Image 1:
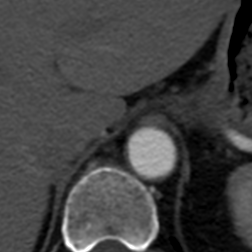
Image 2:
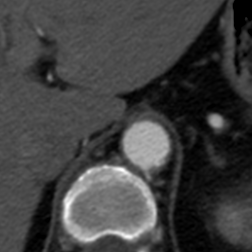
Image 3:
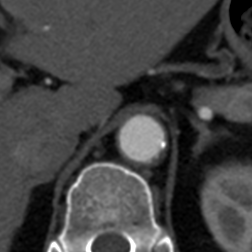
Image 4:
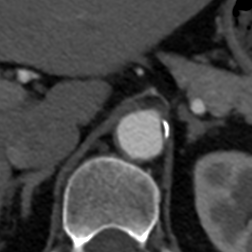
Consecutive axial CT angiogram images running from head to feet.
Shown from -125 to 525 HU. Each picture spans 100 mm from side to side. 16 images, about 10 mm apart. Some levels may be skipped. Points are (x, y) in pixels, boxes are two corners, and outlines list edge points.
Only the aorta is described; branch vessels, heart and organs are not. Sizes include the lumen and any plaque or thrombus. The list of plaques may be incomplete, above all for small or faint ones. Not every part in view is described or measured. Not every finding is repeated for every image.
Image 4. Abdominal aorta (118, 112)-(170, 155): single lumen, without aneurysm or stenosis, measuring 21 by 18 mm. Wall calcification: (166, 126), on the left side.
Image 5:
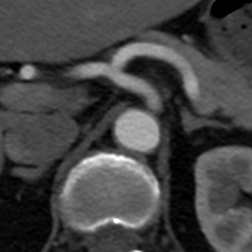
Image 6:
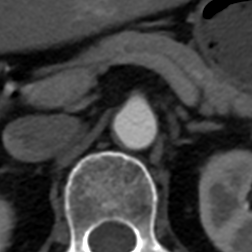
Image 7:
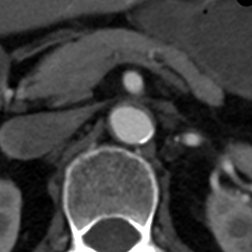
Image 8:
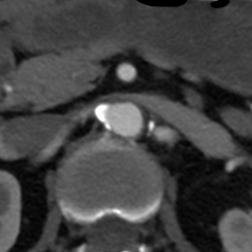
Image 7. Abdominal aorta (112, 107)-(149, 142): no aneurysm, dissection or stenosis, about 13 mm wide, cut at a slant. Wall calcification: (143, 140), on the left posterior side.
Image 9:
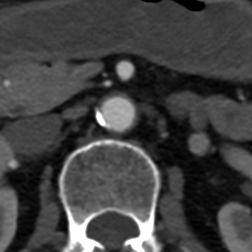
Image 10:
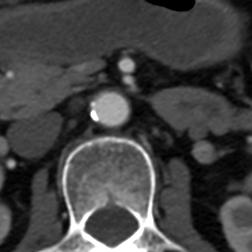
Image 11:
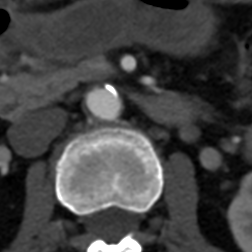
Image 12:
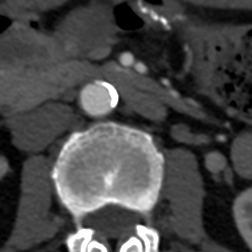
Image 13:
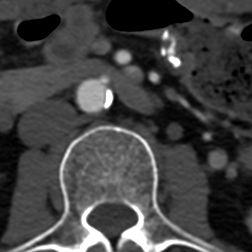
Image 10. Abdominal aorta (91, 94)-(126, 123): single lumen, without aneurysm or stenosis, short axis about 12 mm (oblique cut). Wall calcification: (93, 115), on the right posterior side.
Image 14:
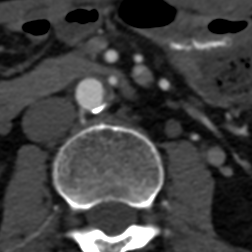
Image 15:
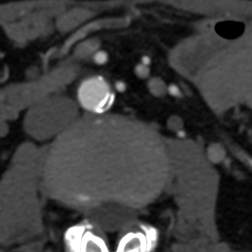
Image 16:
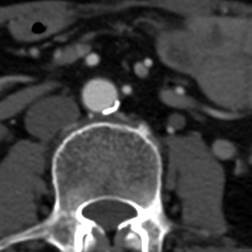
Image 16. Abdominal aorta (85, 80)-(119, 113): not aneurysmal, dissected or narrowed, short axis about 12 mm (oblique cut). Wall calcification: (107, 111), along the left posterior wall.
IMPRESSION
No aneurysm, dissection or stenosis on these images. Atherosclerosis, with calcified plaque and non-calcified plaque or thrombus.